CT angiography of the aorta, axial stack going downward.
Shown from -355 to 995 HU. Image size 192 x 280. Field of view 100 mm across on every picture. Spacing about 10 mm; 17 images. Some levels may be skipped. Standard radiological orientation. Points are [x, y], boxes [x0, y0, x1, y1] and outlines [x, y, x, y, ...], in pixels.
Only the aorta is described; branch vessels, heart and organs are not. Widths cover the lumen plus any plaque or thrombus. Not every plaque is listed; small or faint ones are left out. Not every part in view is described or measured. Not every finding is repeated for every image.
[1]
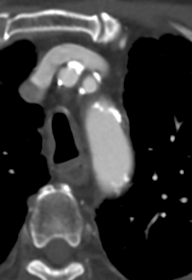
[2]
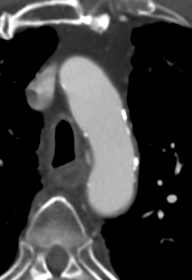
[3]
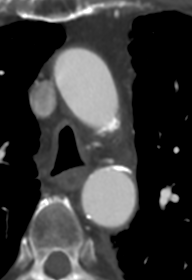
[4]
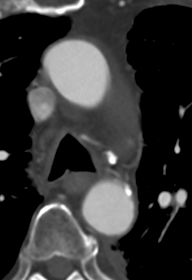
Image 1. Aortic arch [86, 101, 130, 192]: single lumen, without aneurysm or stenosis, cut lengthwise, about 20 mm wide. Calcified plaque: [96, 105]; [116, 114]; [125, 178].
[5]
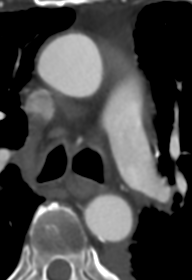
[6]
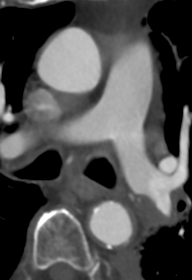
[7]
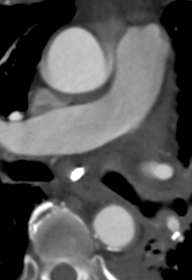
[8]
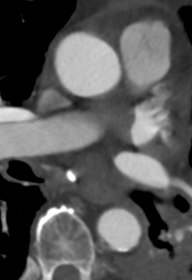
Image 8. Proximal ascending aorta [56, 32, 120, 96]: single lumen, without aneurysm or stenosis, about 31 mm wide, cut at a slant. Descending thoracic aorta [99, 209, 139, 252]: no aneurysm, dissection or stenosis, 24 x 21 mm. Calcified plaque: [120, 248], along the posterior wall.
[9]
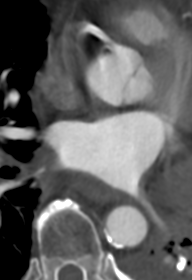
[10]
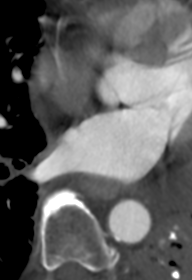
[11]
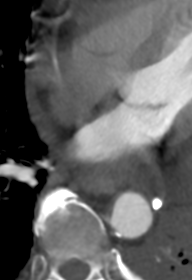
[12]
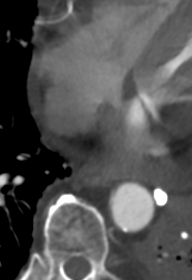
Image 10. Descending thoracic aorta [109, 200, 149, 241]: single lumen, without aneurysm or stenosis, diameter about 22 mm.
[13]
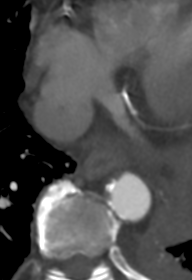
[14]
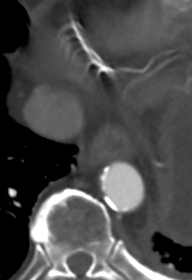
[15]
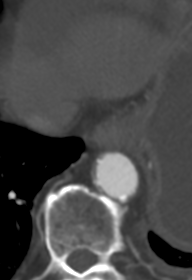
Image 13. Descending thoracic aorta [105, 172, 149, 220]: single lumen, without aneurysm or stenosis, measuring 27 by 22 mm. Non-calcified wall material: [115, 176], on the right anterior side. Calcified plaque: [111, 186], along the right anterior wall.
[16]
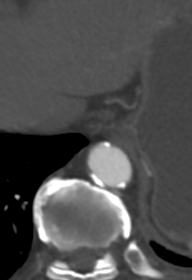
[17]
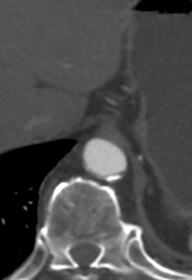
Image 16. Descending thoracic aorta [88, 141, 130, 187]: single lumen, without aneurysm or stenosis, 26 x 22 mm. Lumen: [110, 164]. Calcified plaque: [98, 182], on the right posterior side; [107, 144], along the anterior wall; [122, 184], on the left posterior side.
Impression:
In the parts described, no aneurysm, dissection or stenosis on these images. Atherosclerosis, with calcified and non-calcified wall material.